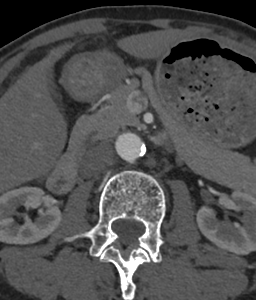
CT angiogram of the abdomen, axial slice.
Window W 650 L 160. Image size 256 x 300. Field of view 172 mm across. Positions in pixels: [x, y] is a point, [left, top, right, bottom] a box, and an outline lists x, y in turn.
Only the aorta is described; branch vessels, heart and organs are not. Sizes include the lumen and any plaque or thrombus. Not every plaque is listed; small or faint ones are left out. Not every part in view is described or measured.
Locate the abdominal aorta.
[116, 134, 145, 160].
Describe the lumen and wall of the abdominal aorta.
Lumen: about 250 HU. Wall calcification: [143, 149], along the left wall.
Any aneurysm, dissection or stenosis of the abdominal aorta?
No aneurysm, dissection or stenosis.
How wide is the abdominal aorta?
Measuring 21 by 17 mm.